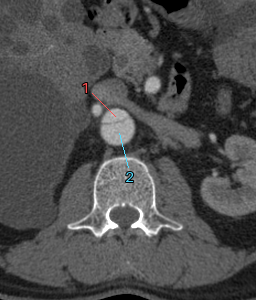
Transverse CT angiography image through the abdomen.
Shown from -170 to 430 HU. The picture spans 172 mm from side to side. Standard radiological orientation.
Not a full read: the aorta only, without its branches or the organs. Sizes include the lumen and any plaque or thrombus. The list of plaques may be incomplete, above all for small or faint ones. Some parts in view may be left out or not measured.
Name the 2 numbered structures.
1. True lumen of the abdominal aorta.
2. False lumen of the abdominal aorta.
Dissection of the abdominal aorta.